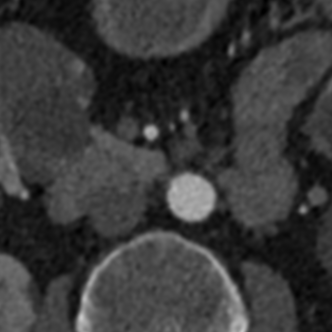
Transverse CT angiogram image through the abdomen.
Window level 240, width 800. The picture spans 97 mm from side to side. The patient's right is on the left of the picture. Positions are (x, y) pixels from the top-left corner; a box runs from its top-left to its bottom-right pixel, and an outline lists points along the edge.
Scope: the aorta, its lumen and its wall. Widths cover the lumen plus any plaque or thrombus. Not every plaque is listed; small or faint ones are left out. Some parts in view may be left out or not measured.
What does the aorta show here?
Abdominal aorta (168, 176)-(213, 219): single lumen, without aneurysm or stenosis, measuring 14 by 13 mm. Patent lumen: near 350 HU.